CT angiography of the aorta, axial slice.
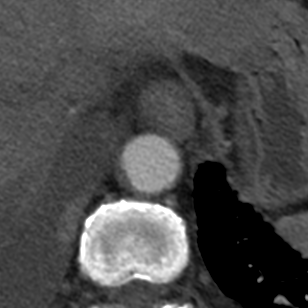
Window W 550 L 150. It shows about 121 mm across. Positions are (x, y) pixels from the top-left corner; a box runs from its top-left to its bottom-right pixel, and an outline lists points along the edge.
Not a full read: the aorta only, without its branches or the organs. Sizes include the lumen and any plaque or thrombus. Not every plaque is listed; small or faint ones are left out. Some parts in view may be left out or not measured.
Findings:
Aorta (119, 130)-(185, 196): not aneurysmal, dissected or narrowed, diameter about 26 mm. Lumen: outline (150, 136) (162, 139) (174, 151) (178, 167) (170, 181) (159, 189) (146, 191) (133, 184) (127, 173) (124, 151) (136, 139). Non-calcified plaque or thrombus: (181, 162), around most of the circumference, about 60 HU.
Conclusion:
No aneurysm, dissection or stenosis here. Atherosclerosis, with non-calcified plaque or thrombus.